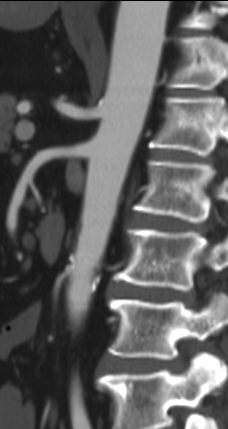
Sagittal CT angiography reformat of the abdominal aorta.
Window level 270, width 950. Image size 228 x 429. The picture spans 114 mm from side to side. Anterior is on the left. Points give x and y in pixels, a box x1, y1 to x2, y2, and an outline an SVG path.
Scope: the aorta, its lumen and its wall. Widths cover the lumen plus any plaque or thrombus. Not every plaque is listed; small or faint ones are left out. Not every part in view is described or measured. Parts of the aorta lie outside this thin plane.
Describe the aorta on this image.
Aorta from the descending thoracic part to the abdominal part outline M120 1H170L155 82L119 192L104 257L98 268L100 276L95 297L89 313L80 322H73L66 313L62 286L69 245L76 228L81 226L88 171L85 153L88 140L99 129L101 105L98 100L106 91Z: no aneurysm, dissection or stenosis, up to about 24 mm wide on this picture. Non-calcified plaque or thrombus: outline M65 275L69 279L67 308L62 298Z; (x=72, y=247); (x=96, y=272). Wall calcification: (x=93, y=287).